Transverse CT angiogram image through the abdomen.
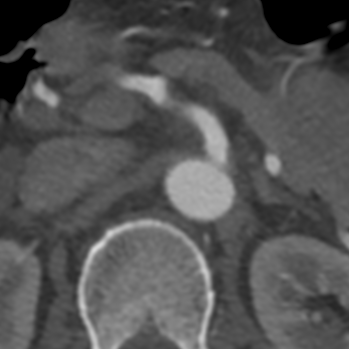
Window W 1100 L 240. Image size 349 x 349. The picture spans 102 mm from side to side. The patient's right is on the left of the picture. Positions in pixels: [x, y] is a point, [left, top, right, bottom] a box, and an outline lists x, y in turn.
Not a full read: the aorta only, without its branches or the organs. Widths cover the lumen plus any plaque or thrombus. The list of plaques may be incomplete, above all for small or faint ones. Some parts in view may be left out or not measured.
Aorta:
Abdominal aorta [166, 154, 232, 220]: single lumen, without aneurysm or stenosis, about 20 mm across.
Impression:
No aneurysm, dissection or stenosis here.